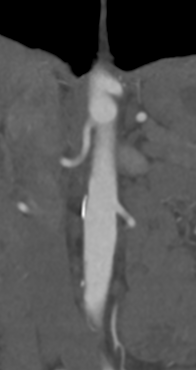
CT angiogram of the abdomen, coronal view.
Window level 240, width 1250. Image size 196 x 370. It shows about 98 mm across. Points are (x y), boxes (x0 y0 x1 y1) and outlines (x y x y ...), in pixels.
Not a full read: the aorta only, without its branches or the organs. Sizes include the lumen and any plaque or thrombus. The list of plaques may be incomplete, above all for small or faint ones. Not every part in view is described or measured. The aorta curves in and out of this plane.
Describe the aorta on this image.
Abdominal aorta: outline (97 72 121 85 112 98 116 114 111 122 116 198 121 210 115 214 111 274 100 321 87 311 86 288 80 282 85 264 80 207 88 192 98 141 97 125 86 123 90 80)
- finding: not aneurysmal, dissected or narrowed
- size: up to about 18 mm wide on this picture
- calcified plaque: (83 213)